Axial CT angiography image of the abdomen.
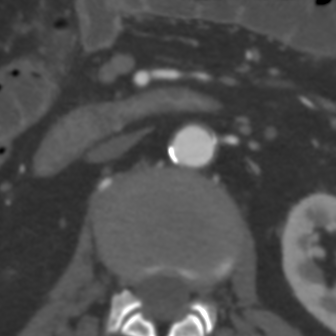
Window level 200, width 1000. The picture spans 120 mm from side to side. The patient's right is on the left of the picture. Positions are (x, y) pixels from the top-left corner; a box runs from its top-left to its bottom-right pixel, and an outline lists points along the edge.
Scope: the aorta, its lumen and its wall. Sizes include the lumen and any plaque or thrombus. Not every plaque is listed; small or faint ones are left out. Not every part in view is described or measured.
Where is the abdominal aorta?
(168, 127)-(214, 166).
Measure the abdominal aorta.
Measuring 17 by 14 mm.
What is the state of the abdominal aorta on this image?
No aneurysm, dissection or stenosis.
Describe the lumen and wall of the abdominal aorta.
Patent lumen: near 400 HU. Calcified plaque: (171, 152), along the right wall.